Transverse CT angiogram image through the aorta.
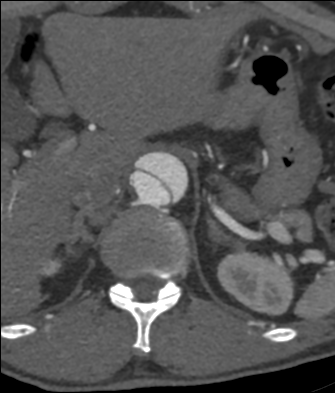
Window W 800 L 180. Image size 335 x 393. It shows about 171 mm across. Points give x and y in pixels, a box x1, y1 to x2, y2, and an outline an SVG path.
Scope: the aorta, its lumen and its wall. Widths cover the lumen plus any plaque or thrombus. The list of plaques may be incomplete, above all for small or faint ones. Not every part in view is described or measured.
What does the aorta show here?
Aorta: x1=127 y1=153 x2=186 y2=209
- finding: dissection, with two lumens
- size: about 29 mm across
- true lumen: (x=150, y=190), on the right posterior side
- false lumen: (x=169, y=170), along the left anterior wall, near 330 HU